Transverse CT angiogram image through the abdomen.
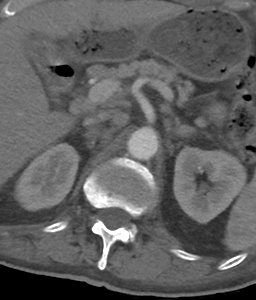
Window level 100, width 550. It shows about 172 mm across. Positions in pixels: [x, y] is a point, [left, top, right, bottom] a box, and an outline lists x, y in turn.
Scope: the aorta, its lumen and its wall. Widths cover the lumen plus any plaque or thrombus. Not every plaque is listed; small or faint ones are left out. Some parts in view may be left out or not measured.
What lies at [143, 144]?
Patent lumen of the abdominal aorta.
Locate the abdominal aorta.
[128, 127, 158, 159].
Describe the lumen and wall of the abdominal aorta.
Patent lumen: about 200 HU.
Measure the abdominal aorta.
Measuring 22 by 20 mm.
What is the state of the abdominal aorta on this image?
Single lumen, without aneurysm or stenosis.